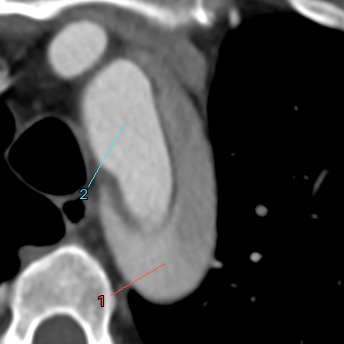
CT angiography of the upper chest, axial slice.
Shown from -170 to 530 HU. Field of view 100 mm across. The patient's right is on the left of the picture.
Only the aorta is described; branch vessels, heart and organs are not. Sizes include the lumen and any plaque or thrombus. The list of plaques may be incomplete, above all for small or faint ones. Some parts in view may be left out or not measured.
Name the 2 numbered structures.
1. False lumen of the aortic arch.
2. True lumen of the aortic arch.
Dissection of the aortic arch.